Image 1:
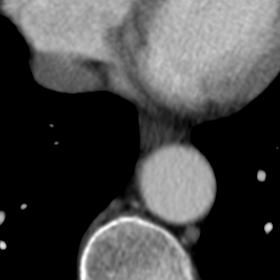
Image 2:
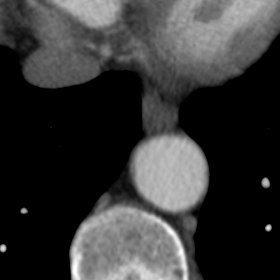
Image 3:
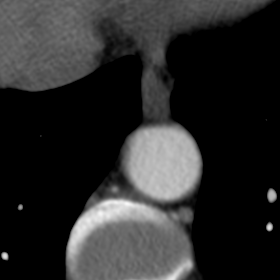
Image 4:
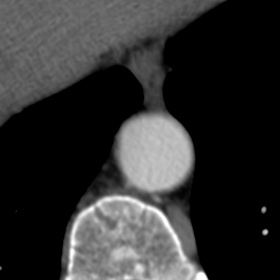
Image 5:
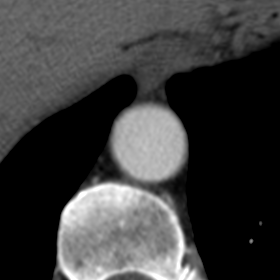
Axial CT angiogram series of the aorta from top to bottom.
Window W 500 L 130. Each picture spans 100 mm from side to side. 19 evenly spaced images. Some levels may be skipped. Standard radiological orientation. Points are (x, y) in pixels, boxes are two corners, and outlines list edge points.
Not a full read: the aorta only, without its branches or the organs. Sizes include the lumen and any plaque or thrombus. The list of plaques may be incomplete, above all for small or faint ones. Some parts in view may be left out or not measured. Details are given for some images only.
Image 4. Aorta (121, 117)-(190, 190): not aneurysmal, dissected or narrowed, measuring 27 by 25 mm.
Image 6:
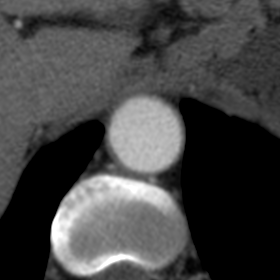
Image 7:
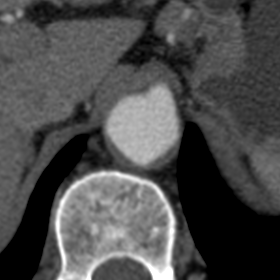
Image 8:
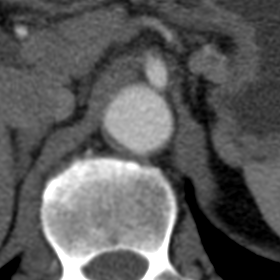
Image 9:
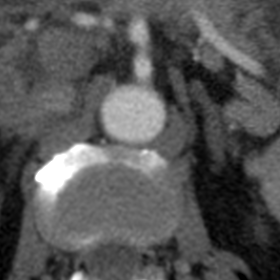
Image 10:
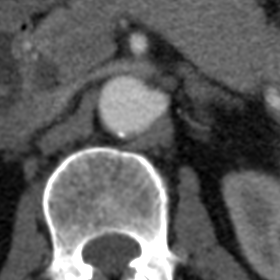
Image 10. Abdominal aorta (99, 78)-(160, 137): not aneurysmal, dissected or narrowed, measuring 22 by 21 mm.
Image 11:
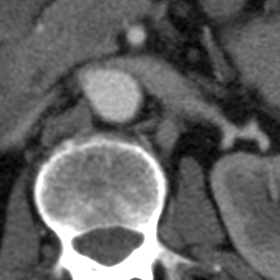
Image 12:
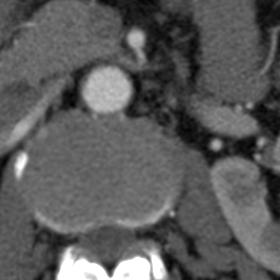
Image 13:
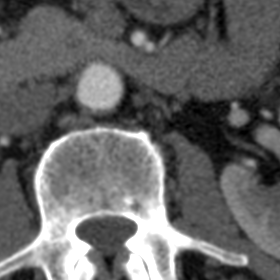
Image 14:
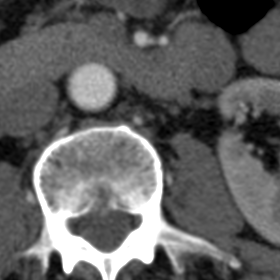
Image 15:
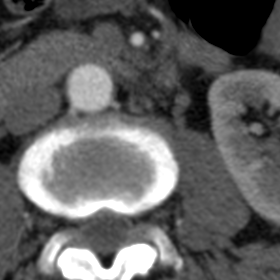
Image 15. Abdominal aorta (69, 65)-(111, 109): single lumen, without aneurysm or stenosis, measuring 17 by 15 mm.
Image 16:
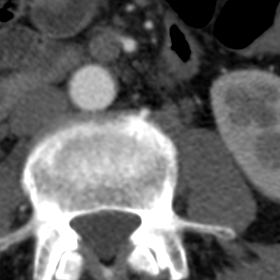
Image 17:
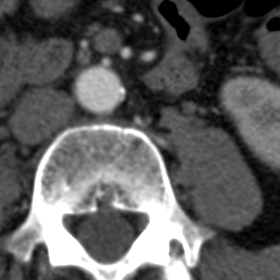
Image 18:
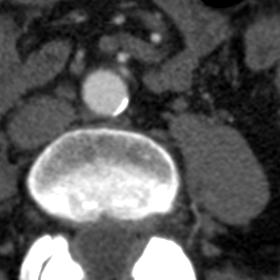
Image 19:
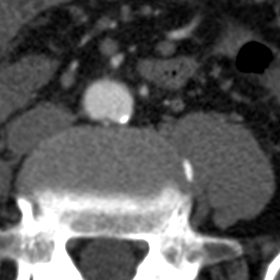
Image 18. Abdominal aorta (84, 72)-(128, 115): single lumen, without aneurysm or stenosis, 17 x 14 mm. Wall calcification: (122, 107), on the left posterior side.
Impression:
Mild dilatation of the aorta, seen on image 7. No dissection or stenosis on these images. Atherosclerosis, with calcified plaque and non-calcified plaque or thrombus.